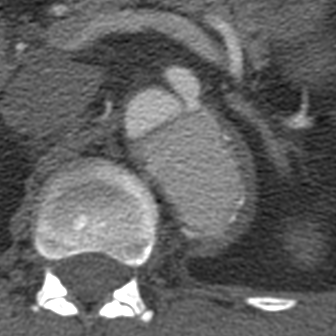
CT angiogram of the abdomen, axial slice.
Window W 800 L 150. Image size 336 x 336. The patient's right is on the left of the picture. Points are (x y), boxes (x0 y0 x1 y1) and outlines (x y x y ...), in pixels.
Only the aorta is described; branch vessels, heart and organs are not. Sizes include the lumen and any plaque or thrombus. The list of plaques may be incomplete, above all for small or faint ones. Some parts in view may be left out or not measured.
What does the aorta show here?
Abdominal aorta outline (174 65 197 78 202 103 230 131 228 144 237 162 239 196 228 224 230 233 223 240 181 228 170 195 146 171 135 152 135 140 126 134 126 105 140 91 159 85 163 72): dissection. True lumen: outline (174 66 188 69 197 78 200 83 199 102 134 139 126 133 124 125 126 105 140 91 153 87 173 93 174 89 163 72), near 280 HU. False lumen: outline (194 107 207 110 219 124 219 129 229 135 224 145 232 150 239 173 235 215 210 235 203 235 179 218 179 211 165 190 165 184 146 171 146 160 137 153 138 141 142 137 153 135 165 127 167 120), about 190 HU.